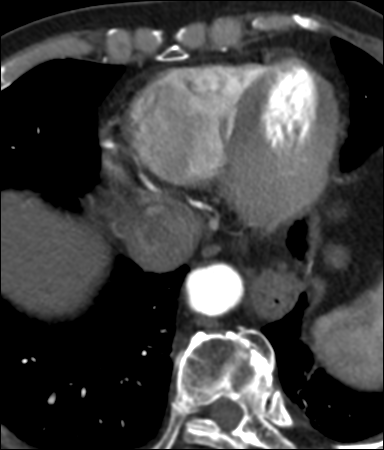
CT angiography of the aorta, axial slice.
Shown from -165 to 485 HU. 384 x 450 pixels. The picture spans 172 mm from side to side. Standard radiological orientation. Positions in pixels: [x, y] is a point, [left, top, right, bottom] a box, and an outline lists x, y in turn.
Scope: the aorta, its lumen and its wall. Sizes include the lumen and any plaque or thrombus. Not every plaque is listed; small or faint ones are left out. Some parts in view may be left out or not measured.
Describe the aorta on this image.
Aorta: [186, 264, 242, 315]
- finding: no aneurysm, dissection or stenosis
- size: about 24 mm across